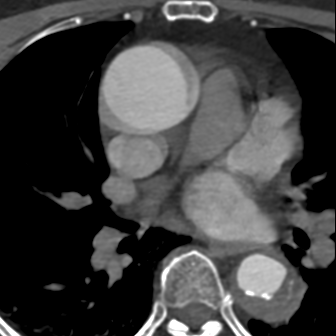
Axial CT angiogram image of the chest.
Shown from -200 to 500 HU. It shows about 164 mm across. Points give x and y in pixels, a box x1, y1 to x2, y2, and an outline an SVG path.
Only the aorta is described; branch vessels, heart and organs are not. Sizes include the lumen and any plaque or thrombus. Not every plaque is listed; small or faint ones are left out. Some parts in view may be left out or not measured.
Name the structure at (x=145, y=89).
Patent lumen of the ascending aorta.
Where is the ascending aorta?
Outline M138 47H154L165 52L176 62L185 82L196 89L194 103L183 118L168 127L151 132H140L122 121L109 107L104 95L105 76L112 63L123 52Z.
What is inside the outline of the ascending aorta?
Patent lumen: about 270 HU.
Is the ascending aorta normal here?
Mild dilatation; no dissection or stenosis.
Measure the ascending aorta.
Diameter about 42 mm.
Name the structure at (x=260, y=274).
Patent lumen of the descending thoracic aorta.
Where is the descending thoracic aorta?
Outline M254 251H272L279 254L291 265L297 276V292L294 299L284 311L277 315L256 316L247 312L237 304L230 291V275L233 268L241 258Z.
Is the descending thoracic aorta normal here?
Non-enhancing thickening of the wall that narrows the lumen.
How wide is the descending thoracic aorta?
34 x 32 mm.
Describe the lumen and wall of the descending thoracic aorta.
Patent lumen: outline M255 254L278 262L286 270L279 287L271 294H255L239 286L237 280L239 267L246 258Z, on the anterior side, taking 40% of the vessel's area, near 320 HU. Wall thickening: (x=284, y=296), nearly circumferential. Wall calcification: (x=264, y=295), along the posterior wall.